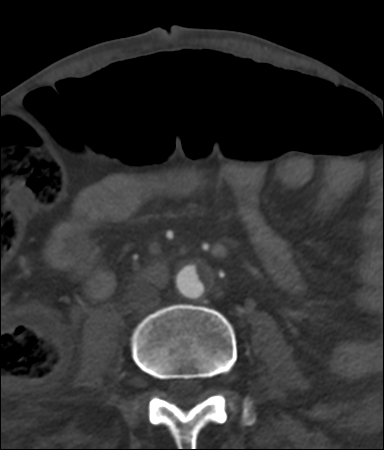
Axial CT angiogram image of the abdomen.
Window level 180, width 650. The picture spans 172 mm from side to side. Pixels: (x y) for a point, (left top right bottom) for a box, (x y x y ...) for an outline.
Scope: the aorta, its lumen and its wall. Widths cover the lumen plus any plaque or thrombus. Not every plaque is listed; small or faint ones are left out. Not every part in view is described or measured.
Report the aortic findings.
Abdominal aorta (173 260 212 299): single lumen, without aneurysm or stenosis, about 18 mm across. Patent lumen: outline (189 264 194 266 195 273 203 285 203 293 197 297 185 296 176 283 179 271), about 280 HU. Non-calcified plaque or thrombus: outline (192 260 200 261 210 271 212 282 207 292 204 292 204 285), on the left anterior side.